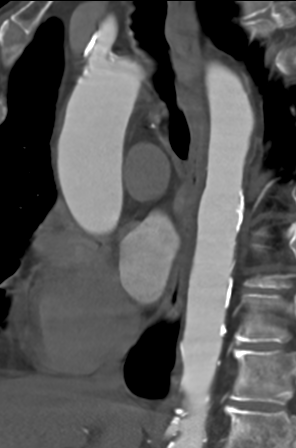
CT angiogram, oblique sagittal view along the aortic arch.
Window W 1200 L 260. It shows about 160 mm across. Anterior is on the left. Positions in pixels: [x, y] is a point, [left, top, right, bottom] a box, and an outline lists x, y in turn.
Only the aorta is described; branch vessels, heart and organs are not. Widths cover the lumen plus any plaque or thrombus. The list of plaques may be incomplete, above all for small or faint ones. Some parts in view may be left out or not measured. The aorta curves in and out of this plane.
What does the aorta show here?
Ascending aorta: [57, 46, 145, 180]
- finding: borderline calibre; not dissected or narrowed
- size: up to about 35 mm wide on this picture
- wall calcification: [88, 49]
Aorta from the descending thoracic part to the diaphragm: outline [217, 62, 238, 76, 247, 91, 254, 120, 242, 172, 243, 216, 229, 276, 232, 290, 224, 316, 225, 334, 209, 386, 206, 441, 202, 447, 166, 447, 176, 439, 170, 419, 173, 401, 178, 399, 174, 388, 179, 342, 185, 329, 197, 217, 208, 164, 206, 68]
- finding: single lumen, without aneurysm or stenosis
- size: greatest width here about 24 mm
- non-calcified wall material: outline [179, 391, 184, 394, 182, 407, 179, 406, 178, 402, 177, 392], about 70 HU
- wall calcification: [171, 444]; [182, 348]; [223, 330]; [229, 292]; [240, 217]